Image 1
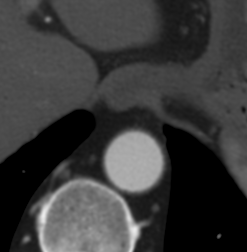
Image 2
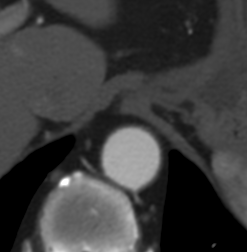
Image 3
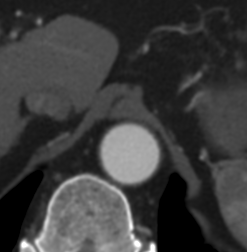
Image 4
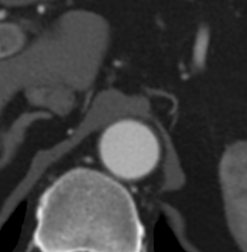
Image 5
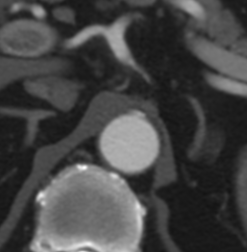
Axial CT angiography series of the aorta from top to bottom.
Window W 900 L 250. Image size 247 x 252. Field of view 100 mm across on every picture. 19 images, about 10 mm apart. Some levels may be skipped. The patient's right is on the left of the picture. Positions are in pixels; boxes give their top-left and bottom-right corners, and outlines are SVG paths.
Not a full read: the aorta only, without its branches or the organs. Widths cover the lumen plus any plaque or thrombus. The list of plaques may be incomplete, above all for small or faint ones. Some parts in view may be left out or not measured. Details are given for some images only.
Image 2. Aorta outline M124 127H140L148 132L160 150V163L155 175L138 189L119 185L104 173L101 165L106 140L116 130Z: single lumen, without aneurysm or stenosis, measuring 25 by 24 mm.
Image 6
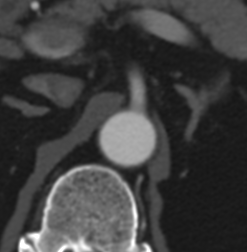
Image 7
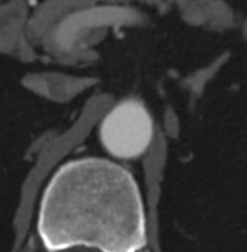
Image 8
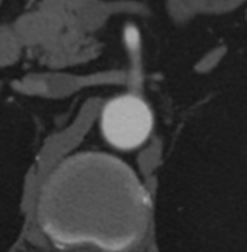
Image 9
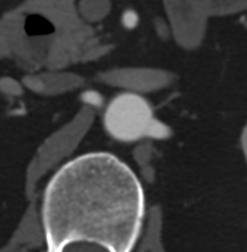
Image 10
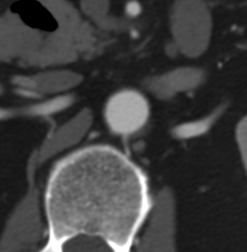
Image 10. Abdominal aorta outline M123 90L138 92L148 105L145 122L130 134L114 132L106 121L108 100Z: no aneurysm, dissection or stenosis, diameter about 18 mm.
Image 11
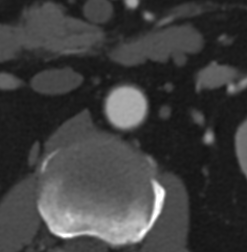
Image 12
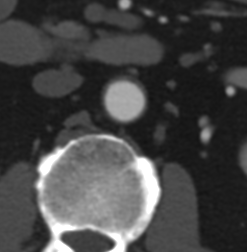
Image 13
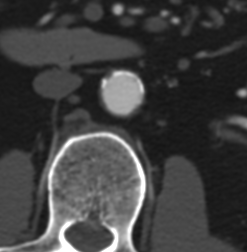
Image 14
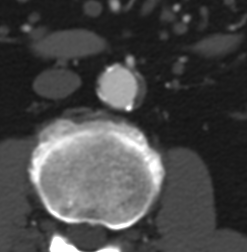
Image 13. Abdominal aorta outline M116 67H126L133 71L145 89L142 105L128 116L110 113L96 96L99 80Z: not aneurysmal, dissected or narrowed, 20 x 19 mm. Lumen: (x=121, y=95). Calcified plaque: (x=118, y=73), on the anterior side.
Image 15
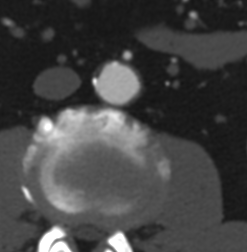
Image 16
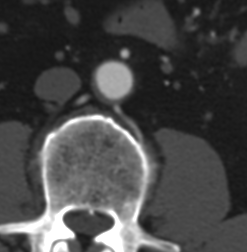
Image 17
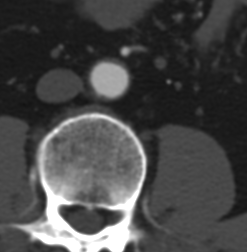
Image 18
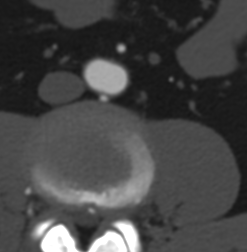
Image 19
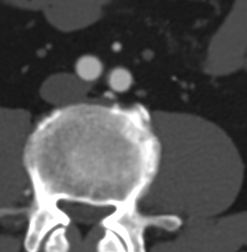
Image 16. Abdominal aorta outline M106 61L121 62L132 73L133 88L117 104L103 103L90 88L91 74Z: no aneurysm, dissection or stenosis, diameter about 18 mm. Lumen: (x=114, y=80). Non-calcified wall material: (x=97, y=93), on the right posterior side.
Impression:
No aneurysm, dissection or stenosis on these images. Atherosclerosis, with calcified and non-calcified wall material.